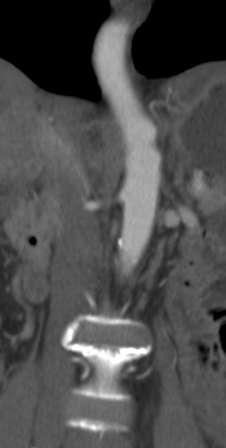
CT angiogram of the abdomen, coronal view.
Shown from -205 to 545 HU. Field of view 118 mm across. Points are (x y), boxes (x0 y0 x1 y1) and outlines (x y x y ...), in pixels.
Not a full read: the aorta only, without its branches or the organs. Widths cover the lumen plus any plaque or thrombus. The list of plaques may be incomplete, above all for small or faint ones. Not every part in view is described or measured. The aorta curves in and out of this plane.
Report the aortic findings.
Aorta from the diaphragm to the abdominal part outline (110 25 121 25 124 30 124 78 137 112 154 128 151 147 158 155 151 236 148 249 138 254 138 268 130 282 119 281 124 252 116 250 125 225 122 192 127 183 125 151 129 144 98 63 100 39): single lumen, without aneurysm or stenosis, only partly in this plane. Non-calcified wall material: (127 274); (146 247). Calcified plaque: (120 242).